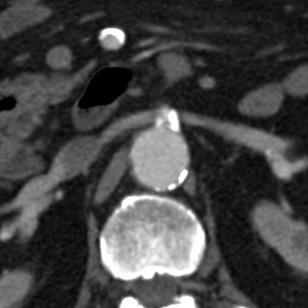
CT angiogram of the aorta, axial slice.
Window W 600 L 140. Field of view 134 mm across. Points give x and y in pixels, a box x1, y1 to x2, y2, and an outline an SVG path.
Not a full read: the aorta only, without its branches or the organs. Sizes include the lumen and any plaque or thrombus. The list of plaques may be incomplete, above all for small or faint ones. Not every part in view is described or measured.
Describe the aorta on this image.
Aorta x1=131 y1=124 x2=187 y2=189: mild dilatation, measuring 29 by 25 mm. Patent lumen: outline M150 129L164 133L168 130L175 138H181V146L187 152V164H183L166 184L154 183L149 186L133 174L131 155H135L139 148L135 139Z, near 240 HU. Wall calcification: (x=174, y=124), along the anterior wall; (x=183, y=175), along the left posterior wall.